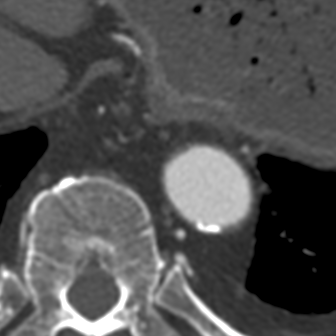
CT angiogram of the aorta, axial slice.
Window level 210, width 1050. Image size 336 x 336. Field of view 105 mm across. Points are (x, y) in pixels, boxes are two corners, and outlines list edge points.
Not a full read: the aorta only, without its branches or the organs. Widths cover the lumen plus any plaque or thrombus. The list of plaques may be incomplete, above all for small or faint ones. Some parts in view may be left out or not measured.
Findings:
Aorta (166, 148)-(246, 233): no aneurysm, dissection or stenosis, short axis about 22 mm (oblique cut). Calcified plaque: (213, 228), on the posterior side.
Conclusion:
No aneurysm, dissection or stenosis here. Aortic wall calcification.